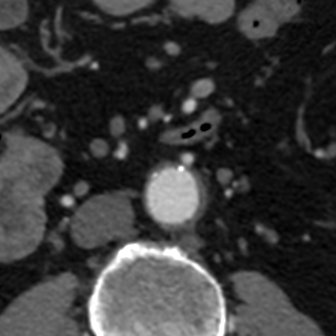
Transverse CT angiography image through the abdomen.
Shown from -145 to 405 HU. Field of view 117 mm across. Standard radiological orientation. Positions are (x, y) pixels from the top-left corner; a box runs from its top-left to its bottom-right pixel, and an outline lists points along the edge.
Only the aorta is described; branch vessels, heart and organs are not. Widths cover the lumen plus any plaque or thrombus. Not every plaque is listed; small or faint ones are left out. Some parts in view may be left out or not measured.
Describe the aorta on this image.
Abdominal aorta (148, 168)-(197, 223): no aneurysm, dissection or stenosis, measuring 20 by 17 mm.